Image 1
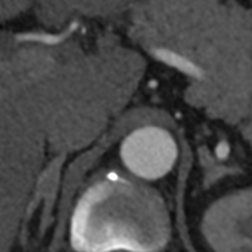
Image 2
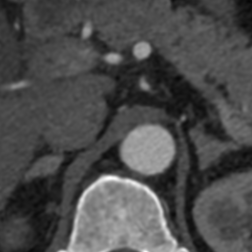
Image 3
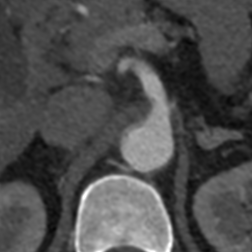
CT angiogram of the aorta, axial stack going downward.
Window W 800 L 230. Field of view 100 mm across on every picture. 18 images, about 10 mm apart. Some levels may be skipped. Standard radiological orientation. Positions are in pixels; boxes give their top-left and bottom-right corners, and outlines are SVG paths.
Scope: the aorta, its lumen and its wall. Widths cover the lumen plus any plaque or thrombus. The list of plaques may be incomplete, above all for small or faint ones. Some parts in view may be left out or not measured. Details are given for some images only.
Image 1. Aorta x1=122 y1=127 x2=175 y2=178: no aneurysm, dissection or stenosis, measuring 22 by 20 mm.
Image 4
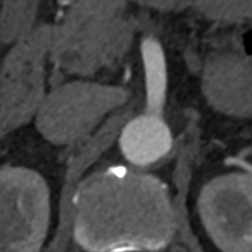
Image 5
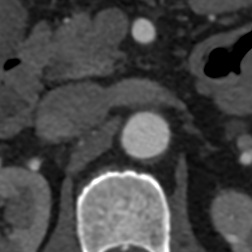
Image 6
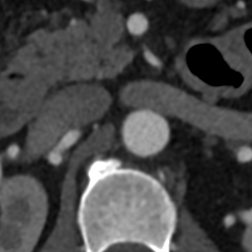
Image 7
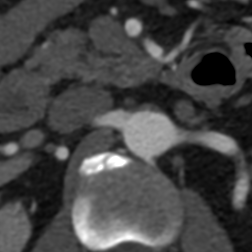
Image 6. Abdominal aorta x1=123 y1=110 x2=168 y2=155: not aneurysmal, dissected or narrowed, 18 x 18 mm.
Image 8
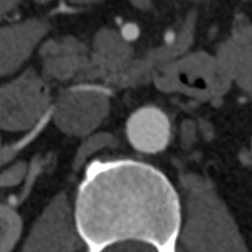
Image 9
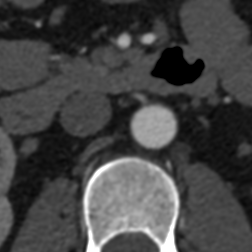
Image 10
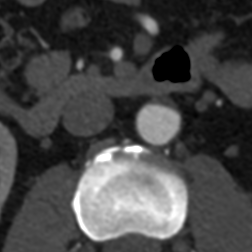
Image 8. Abdominal aorta x1=127 y1=108 x2=168 y2=151: not aneurysmal, dissected or narrowed, 18 x 17 mm.
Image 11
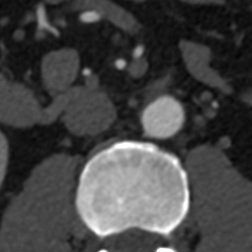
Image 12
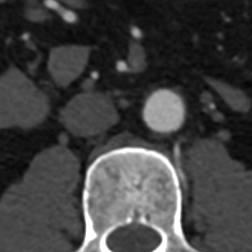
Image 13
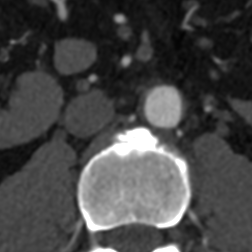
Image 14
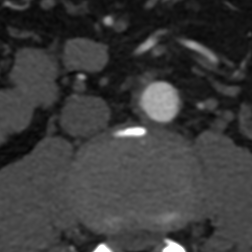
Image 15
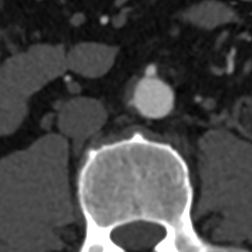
Image 15. Abdominal aorta x1=125 y1=73 x2=171 y2=116: single lumen, without aneurysm or stenosis, 21 x 16 mm. Lumen: (x=153, y=98). Non-calcified plaque or thrombus: (x=132, y=83), on the right anterior side; (x=134, y=109), on the right posterior side.
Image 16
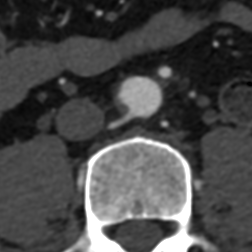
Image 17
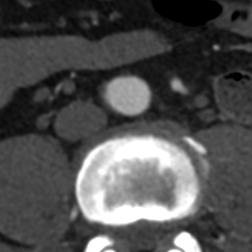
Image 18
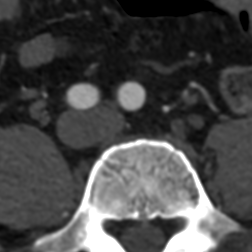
Image 16. Abdominal aorta x1=115 y1=78 x2=160 y2=117: single lumen, without aneurysm or stenosis, 19 x 16 mm. Non-calcified plaque or thrombus: (x=123, y=108), on the right posterior side.
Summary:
No aneurysm, dissection or stenosis on these images. Atherosclerosis, with non-calcified plaque or thrombus.